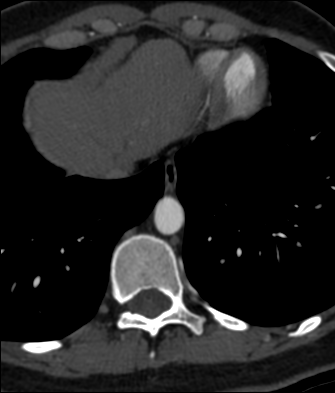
CT angiogram of the aorta, axial slice.
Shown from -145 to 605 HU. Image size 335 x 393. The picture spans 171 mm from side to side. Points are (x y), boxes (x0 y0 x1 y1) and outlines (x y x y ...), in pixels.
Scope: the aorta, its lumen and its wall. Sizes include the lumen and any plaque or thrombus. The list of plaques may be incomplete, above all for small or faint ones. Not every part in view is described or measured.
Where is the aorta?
(155 198 182 233).
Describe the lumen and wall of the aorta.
Patent lumen: near 380 HU.
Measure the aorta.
Short axis about 14 mm (oblique cut).
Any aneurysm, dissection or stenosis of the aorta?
Normal.